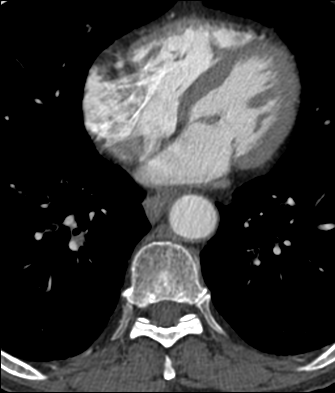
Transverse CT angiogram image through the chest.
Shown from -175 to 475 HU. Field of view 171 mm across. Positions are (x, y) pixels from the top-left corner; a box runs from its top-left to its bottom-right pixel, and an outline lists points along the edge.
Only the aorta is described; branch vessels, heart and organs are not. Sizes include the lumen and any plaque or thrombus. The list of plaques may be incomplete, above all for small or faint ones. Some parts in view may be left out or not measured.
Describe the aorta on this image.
[{"segment": "descending thoracic aorta", "location": "outline (187, 193) (202, 194) (208, 197) (215, 207) (215, 226) (202, 239) (187, 240) (178, 236) (169, 222) (169, 211) (173, 202)", "finding": "not aneurysmal, dissected or narrowed", "size": "25 x 24 mm"}]